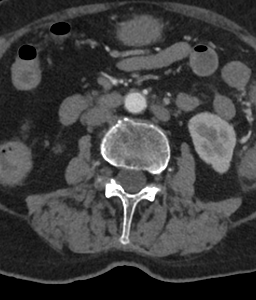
Axial CT angiography image of the abdomen.
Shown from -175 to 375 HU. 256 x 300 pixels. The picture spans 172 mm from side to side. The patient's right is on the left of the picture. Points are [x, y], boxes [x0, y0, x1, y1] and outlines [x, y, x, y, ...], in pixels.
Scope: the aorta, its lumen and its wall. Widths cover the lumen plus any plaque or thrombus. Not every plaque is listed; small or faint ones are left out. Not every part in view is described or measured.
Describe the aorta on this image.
[{"segment": "abdominal aorta", "location": "[124, 90, 146, 112]", "finding": "single lumen, without aneurysm or stenosis", "size": "diameter about 15 mm"}]